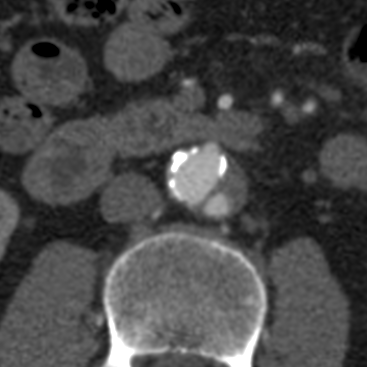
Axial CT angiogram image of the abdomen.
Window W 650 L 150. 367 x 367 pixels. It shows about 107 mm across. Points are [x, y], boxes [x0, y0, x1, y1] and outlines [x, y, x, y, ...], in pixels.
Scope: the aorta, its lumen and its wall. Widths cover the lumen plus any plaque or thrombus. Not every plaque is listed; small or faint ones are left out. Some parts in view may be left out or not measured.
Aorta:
Abdominal aorta [167, 146, 247, 218]: dissection, with two lumens, measuring 26 by 19 mm. True lumen: outline [206, 146, 217, 146, 217, 181, 200, 202, 190, 204, 179, 186, 179, 173, 192, 157, 200, 157], on the right anterior side, near 260 HU. False lumen: outline [216, 194, 223, 194, 226, 199, 225, 214, 204, 211], on the posterior side, about 230 HU. Non-calcified wall material: outline [231, 165, 247, 181, 247, 199, 229, 217, 225, 195, 215, 194, 212, 189, 227, 176], along the left wall. Wall calcification: [180, 158], on the right anterior side; [223, 164], along the left anterior wall.
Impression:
Dissection of the abdominal aorta. Calcified plaque.